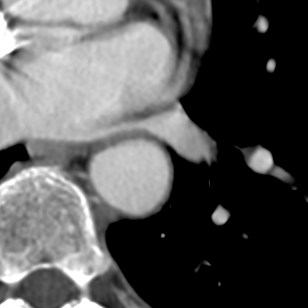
Transverse CT angiography image through the chest.
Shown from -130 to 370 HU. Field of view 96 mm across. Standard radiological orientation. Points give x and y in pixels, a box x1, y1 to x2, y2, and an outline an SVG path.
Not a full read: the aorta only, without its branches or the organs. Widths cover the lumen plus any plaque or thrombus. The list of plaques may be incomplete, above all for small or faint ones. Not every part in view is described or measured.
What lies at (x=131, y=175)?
Lumen of the descending thoracic aorta.
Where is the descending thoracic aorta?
Outline M127 139L153 141L164 152L168 163L164 196L145 213H127L108 205L90 181L92 157L108 145Z.
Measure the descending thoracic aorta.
Diameter about 24 mm.
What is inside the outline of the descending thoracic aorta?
Lumen: about 240 HU.
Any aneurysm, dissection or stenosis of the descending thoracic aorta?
Single lumen, without aneurysm or stenosis.